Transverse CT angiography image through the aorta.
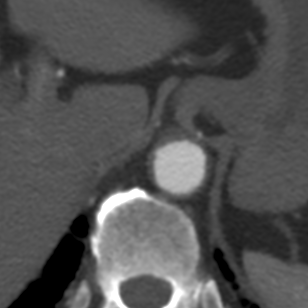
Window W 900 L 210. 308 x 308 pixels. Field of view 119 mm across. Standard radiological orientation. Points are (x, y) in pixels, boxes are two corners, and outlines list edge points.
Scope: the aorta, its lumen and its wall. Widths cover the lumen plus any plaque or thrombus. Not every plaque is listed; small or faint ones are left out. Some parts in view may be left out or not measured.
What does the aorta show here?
[{"segment": "aorta", "location": "outline (173, 135) (195, 138) (208, 156) (206, 182) (195, 195) (187, 198) (164, 195) (148, 172) (148, 158) (152, 149) (160, 140)", "finding": "single lumen, without aneurysm or stenosis", "size": "diameter about 24 mm", "patent lumen": "(179, 167)", "non-calcified plaque or thrombus": "outline (173, 135) (187, 135) (196, 141) (190, 142) (188, 138) (163, 145) (159, 143), on the anterior side"}]